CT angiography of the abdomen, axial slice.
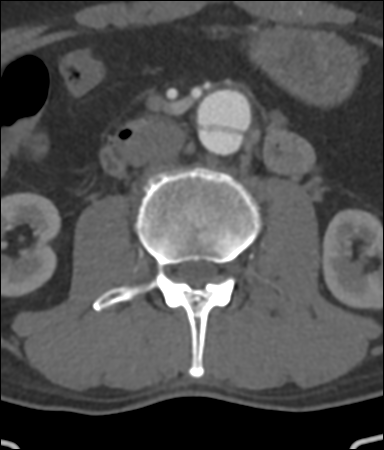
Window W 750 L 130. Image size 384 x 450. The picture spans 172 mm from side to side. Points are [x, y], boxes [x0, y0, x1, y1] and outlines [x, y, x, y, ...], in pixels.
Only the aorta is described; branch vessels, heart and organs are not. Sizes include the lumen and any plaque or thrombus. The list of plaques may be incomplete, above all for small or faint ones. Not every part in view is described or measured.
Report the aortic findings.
[{"segment": "abdominal aorta", "location": "outline [222, 90, 239, 93, 246, 100, 249, 114, 249, 122, 240, 143, 235, 150, 227, 153, 210, 150, 203, 143, 198, 122, 198, 110, 204, 99]", "finding": "dissection", "size": "29 x 23 mm", "true lumen": "outline [201, 129, 207, 129, 209, 132, 213, 129, 233, 132, 241, 136, 240, 143, 231, 152, 215, 152, 201, 140], along the posterior wall", "false lumen": "[225, 109], along the anterior wall, about 290 HU"}]